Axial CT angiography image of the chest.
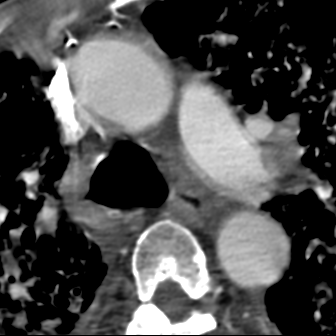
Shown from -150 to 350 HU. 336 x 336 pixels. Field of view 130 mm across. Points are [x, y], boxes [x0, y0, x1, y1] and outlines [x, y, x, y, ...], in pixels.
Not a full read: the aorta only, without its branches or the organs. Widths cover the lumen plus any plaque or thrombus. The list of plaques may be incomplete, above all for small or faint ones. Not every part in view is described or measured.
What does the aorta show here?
Ascending aorta outline [121, 33, 140, 34, 159, 48, 172, 85, 172, 97, 166, 111, 156, 123, 140, 130, 128, 130, 109, 118, 97, 117, 77, 95, 67, 78, 67, 67, 88, 41]: borderline in width, below aneurysm size; no dissection or stenosis, about 35 mm wide, cut at a slant. Lumen: near 210 HU. Non-calcified wall material: outline [121, 33, 140, 34, 150, 39, 163, 54, 165, 63, 156, 61, 142, 44, 115, 37], on the left anterior side.
Descending thoracic aorta outline [240, 213, 263, 216, 286, 239, 286, 257, 279, 265, 277, 278, 266, 285, 241, 285, 221, 265, 218, 255, 219, 233, 228, 220]: not aneurysmal, dissected or narrowed, about 28 mm across.